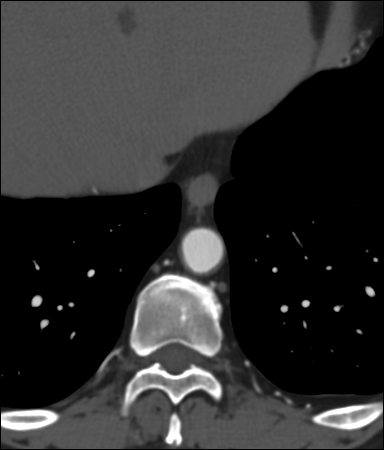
Axial CT angiography image of the chest.
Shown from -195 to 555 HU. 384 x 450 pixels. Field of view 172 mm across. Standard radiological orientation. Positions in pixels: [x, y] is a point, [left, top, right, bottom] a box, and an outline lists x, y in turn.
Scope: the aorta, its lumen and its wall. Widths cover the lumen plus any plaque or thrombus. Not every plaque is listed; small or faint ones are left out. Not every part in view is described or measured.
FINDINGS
Descending aorta outline [198, 228, 212, 231, 222, 246, 218, 263, 206, 272, 192, 270, 183, 255, 183, 240, 192, 230]: not aneurysmal, dissected or narrowed, diameter about 19 mm. Patent lumen: near 360 HU.
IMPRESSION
No aneurysm, dissection or stenosis here.